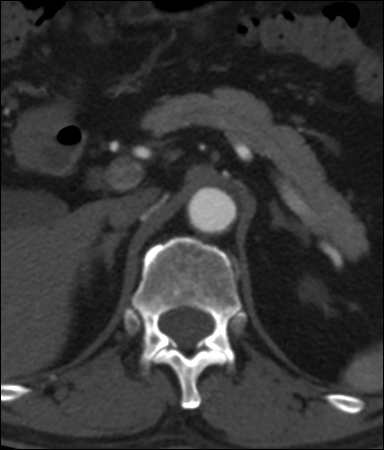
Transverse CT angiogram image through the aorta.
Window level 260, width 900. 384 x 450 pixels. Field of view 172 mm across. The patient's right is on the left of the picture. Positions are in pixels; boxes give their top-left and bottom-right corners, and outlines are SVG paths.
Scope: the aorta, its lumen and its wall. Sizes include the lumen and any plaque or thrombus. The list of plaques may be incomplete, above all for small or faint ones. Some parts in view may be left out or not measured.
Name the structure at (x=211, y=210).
Patent lumen of the aorta.
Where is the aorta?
x1=189 y1=188 x2=234 y2=231.
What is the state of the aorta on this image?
Not aneurysmal, dissected or narrowed.
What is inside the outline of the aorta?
Patent lumen: near 420 HU.
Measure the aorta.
About 20 mm across.